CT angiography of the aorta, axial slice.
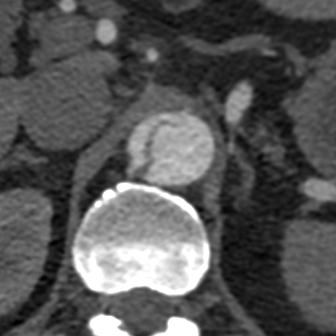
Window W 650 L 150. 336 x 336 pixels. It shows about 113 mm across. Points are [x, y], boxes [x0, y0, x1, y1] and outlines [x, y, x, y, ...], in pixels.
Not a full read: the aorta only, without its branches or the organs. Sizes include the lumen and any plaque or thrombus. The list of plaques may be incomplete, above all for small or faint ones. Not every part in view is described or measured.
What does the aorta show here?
Aorta [128, 113, 213, 184]: dissection, measuring 29 by 24 mm. True lumen: outline [159, 113, 169, 113, 170, 118, 161, 120, 159, 127, 149, 132, 143, 149, 145, 162, 135, 166, 128, 142, 145, 119], along the right wall. False lumen: outline [178, 113, 194, 115, 207, 126, 213, 138, 209, 167, 186, 184, 171, 184, 148, 175, 148, 167, 154, 160, 150, 157, 154, 130, 173, 127, 172, 120, 178, 118], on the left side, near 260 HU.